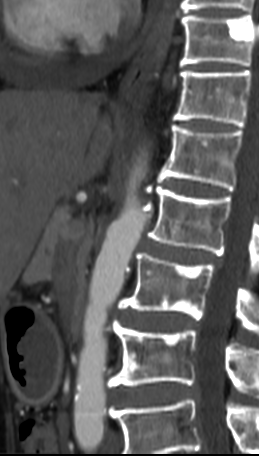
CT angiography of the abdomen, sagittal view.
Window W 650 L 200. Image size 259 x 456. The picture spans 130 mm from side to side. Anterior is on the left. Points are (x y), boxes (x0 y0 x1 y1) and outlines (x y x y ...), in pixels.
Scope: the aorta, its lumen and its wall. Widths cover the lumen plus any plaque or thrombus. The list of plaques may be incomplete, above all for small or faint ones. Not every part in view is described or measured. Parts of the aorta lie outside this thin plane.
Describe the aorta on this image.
Abdominal aorta outline (135 158 149 159 151 212 128 257 128 272 104 309 100 334 107 369 98 440 77 429 74 397 93 274 107 233 123 214 116 208 128 194): single lumen, without aneurysm or stenosis, cut off-center by this plane. Wall calcification: (77 397); (78 387); (127 269); (147 208); (149 189).